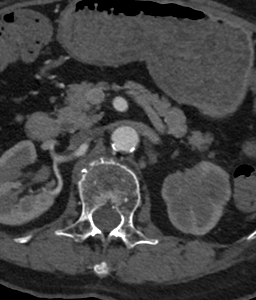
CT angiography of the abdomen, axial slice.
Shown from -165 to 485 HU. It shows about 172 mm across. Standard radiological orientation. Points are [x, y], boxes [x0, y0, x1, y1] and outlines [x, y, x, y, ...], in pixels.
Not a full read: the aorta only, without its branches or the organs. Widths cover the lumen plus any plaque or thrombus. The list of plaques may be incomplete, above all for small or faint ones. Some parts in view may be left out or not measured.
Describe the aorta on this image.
Abdominal aorta [111, 126, 138, 152]: single lumen, without aneurysm or stenosis, about 19 mm across. Calcified plaque: [113, 146], on the right posterior side; [132, 149], on the left posterior side.